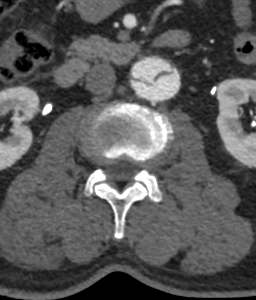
Axial CT angiography image of the abdomen.
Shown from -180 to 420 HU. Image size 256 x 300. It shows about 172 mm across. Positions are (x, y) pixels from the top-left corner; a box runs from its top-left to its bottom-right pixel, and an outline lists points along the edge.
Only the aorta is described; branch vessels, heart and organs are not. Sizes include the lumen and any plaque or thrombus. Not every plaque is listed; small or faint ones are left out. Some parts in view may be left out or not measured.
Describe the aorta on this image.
Abdominal aorta (132, 58)-(178, 100): dissected, with a true and a false lumen, short axis about 28 mm (oblique cut). True lumen: (147, 69), along the right anterior wall, about 290 HU. False lumen: outline (175, 70) (178, 74) (178, 88) (167, 98) (152, 100) (140, 96) (132, 85) (132, 81) (134, 81) (152, 86) (159, 78) (170, 75), on the left posterior side, about 300 HU.